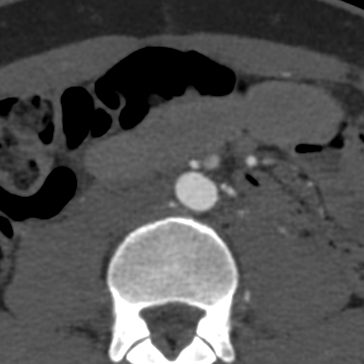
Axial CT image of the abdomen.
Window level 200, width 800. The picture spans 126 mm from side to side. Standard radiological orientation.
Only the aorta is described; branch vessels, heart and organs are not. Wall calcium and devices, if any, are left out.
Aortic parts shown: abdominal aorta near its bifurcation.
Conclusion:
Arterial phase. The aortic blood measures about 400 HU. Normal aorta.